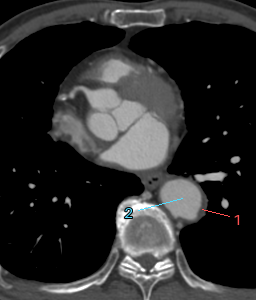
Axial CT angiography image of the chest.
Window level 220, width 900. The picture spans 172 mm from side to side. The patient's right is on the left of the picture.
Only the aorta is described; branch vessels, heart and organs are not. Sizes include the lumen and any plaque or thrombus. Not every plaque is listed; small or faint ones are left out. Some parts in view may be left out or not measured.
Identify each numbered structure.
1. Non-calcified wall material in the descending aorta.
2. Lumen of the descending aorta.
No aneurysm, dissection or stenosis here. Non-calcified plaque or thrombus.